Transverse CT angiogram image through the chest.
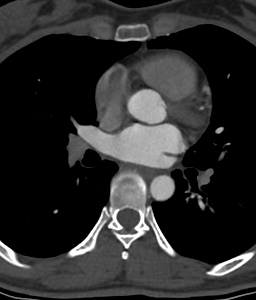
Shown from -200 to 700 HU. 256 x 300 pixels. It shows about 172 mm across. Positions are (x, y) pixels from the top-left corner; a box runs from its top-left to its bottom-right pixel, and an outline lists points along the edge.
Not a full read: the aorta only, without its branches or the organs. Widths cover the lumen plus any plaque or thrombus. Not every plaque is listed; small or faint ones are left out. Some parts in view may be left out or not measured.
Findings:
Proximal ascending aorta (128, 90)-(165, 123): unremarkable, about 21 mm wide, cut at a slant.
Descending aorta (151, 177)-(172, 198): normal, measuring 15 by 14 mm. Patent lumen: near 400 HU.
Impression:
Normal aorta here.